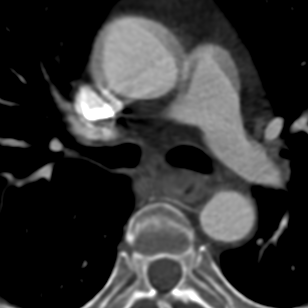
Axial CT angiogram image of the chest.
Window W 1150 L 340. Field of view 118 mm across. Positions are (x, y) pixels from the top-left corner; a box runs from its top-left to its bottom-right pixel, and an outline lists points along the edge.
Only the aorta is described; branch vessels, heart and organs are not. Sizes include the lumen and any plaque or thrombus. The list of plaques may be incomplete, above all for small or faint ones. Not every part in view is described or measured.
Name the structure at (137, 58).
Contrast-filled lumen of the ascending aorta.
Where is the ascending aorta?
Outline (121, 17) (142, 17) (156, 22) (176, 39) (183, 53) (181, 79) (163, 95) (126, 98) (114, 95) (96, 82) (93, 72) (94, 47) (101, 32).
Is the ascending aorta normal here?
No aneurysm, dissection or stenosis.
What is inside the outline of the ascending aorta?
Contrast-filled lumen: near 500 HU.
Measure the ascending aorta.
About 33 mm across.
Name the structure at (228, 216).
Contrast-filled lumen of the descending thoracic aorta.
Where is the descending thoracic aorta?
Outline (220, 190) (238, 192) (253, 207) (253, 224) (240, 239) (217, 240) (201, 228) (199, 212).
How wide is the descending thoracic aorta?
Measuring 21 by 20 mm.
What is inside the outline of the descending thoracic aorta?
Contrast-filled lumen: about 480 HU.
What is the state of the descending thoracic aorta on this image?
No aneurysm, dissection or stenosis.